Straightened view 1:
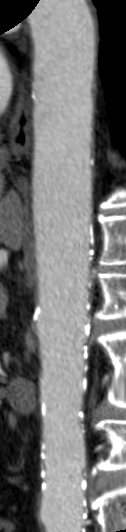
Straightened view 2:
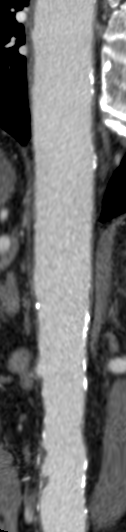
CT angiogram: the aorta straightened along its center line, two perpendicular views.
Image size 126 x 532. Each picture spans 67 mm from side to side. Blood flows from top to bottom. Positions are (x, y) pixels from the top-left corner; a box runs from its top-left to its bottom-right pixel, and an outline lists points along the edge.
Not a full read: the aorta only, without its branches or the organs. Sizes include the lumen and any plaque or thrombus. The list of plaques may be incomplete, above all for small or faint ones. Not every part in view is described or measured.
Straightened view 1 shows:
Aorta from the descending thoracic part to the abdominal part (28, 0)-(95, 531): mildly dilated in the descending part and in the abdominal part, greatest width here about 32 mm. Non-calcified plaque or thrombus: (42, 526). Wall calcification: (37, 311); (43, 409); (43, 456); (85, 355); (87, 331); (91, 232).
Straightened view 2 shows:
Aorta from the descending thoracic part to the abdominal part (32, 0)-(96, 531): mild dilatation in the descending part and in the abdominal part, up to about 31 mm wide on this picture. Non-calcified plaque or thrombus: (43, 452); (45, 480). Wall calcification: (83, 484); (87, 317); (91, 77).
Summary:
Mild dilatation of the descending aorta and abdominal aorta. Atherosclerosis, with calcified plaque and non-calcified plaque or thrombus.